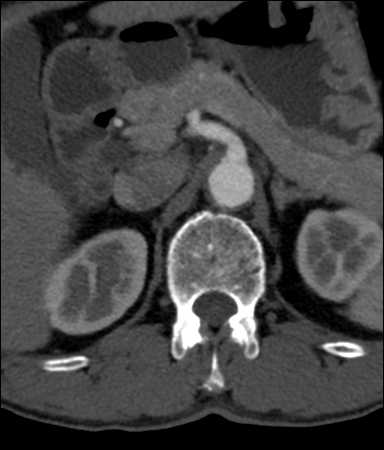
CT angiogram of the abdomen, axial slice.
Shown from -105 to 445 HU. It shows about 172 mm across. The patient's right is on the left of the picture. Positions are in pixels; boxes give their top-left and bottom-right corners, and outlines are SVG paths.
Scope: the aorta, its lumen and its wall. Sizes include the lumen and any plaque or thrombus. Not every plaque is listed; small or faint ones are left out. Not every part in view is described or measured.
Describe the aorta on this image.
Abdominal aorta outline M226 155H242L257 179L254 198L239 209L219 206L209 191L210 174Z: no aneurysm, dissection or stenosis, 25 x 22 mm. Lumen: near 260 HU.